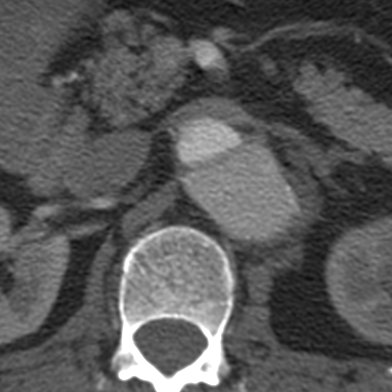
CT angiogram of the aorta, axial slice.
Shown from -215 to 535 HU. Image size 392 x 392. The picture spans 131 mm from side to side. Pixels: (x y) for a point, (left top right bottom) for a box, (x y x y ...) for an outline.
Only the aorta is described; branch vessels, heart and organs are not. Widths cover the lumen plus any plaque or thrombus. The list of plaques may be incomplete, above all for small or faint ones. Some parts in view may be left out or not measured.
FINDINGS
Aorta outline (196 113 221 115 241 131 261 137 273 147 281 165 293 177 299 191 299 216 293 230 281 242 267 248 237 246 229 242 190 199 170 167 168 145 176 127): dissected, with a true and a false lumen, about 32 mm wide, cut at a slant. True lumen: outline (202 116 222 121 226 128 231 127 239 134 241 143 228 148 227 154 212 162 206 160 192 167 180 161 178 147 188 145 179 144 178 139 189 121), on the right anterior side. False lumen: (249 192), on the left posterior side, about 180 HU. Non-calcified plaque or thrombus: outline (176 129 181 133 175 139 175 153 179 161 190 168 184 176 176 176 168 159 168 145), on the right anterior side; outline (223 231 240 237 245 243 252 238 273 239 275 234 282 240 267 248 245 248 229 242 222 235), on the posterior side; outline (241 133 248 133 250 138 253 135 261 137 273 147 277 157 269 156 261 144 243 144), on the left anterior side.
IMPRESSION
Dissection of the aorta.